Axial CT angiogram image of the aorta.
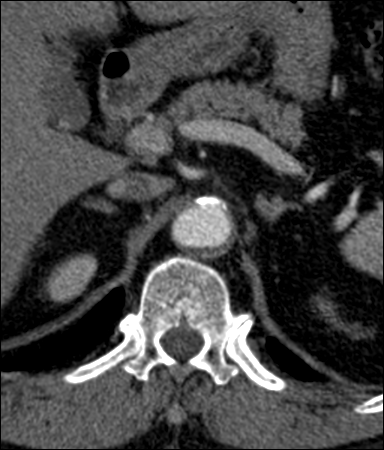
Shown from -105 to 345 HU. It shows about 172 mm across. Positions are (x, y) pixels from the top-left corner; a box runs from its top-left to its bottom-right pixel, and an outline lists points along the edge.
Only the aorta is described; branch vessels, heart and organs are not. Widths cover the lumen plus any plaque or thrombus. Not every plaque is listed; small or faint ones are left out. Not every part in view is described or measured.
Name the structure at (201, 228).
Lumen of the aorta.
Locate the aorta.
(174, 197)-(234, 257).
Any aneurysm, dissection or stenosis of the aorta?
Not aneurysmal, dissected or narrowed.
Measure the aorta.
27 x 26 mm.
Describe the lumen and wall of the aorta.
Lumen: outline (205, 206) (215, 206) (221, 210) (219, 216) (225, 216) (228, 222) (227, 236) (218, 245) (181, 243) (174, 234) (174, 224) (179, 216) (189, 209) (201, 210), about 220 HU. Non-calcified plaque or thrombus: outline (230, 224) (234, 225) (234, 238) (224, 251) (218, 254) (212, 254) (210, 251) (200, 252) (196, 255) (187, 249) (187, 246) (202, 248) (220, 245) (230, 232), on the left posterior side. Wall calcification: (202, 201), along the anterior wall.